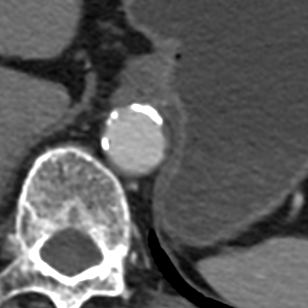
Axial CT angiogram image of the aorta.
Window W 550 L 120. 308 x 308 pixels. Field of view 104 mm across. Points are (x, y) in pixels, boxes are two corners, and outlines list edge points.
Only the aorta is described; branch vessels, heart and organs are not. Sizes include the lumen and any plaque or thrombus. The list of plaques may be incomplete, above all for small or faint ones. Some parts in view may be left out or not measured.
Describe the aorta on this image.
Aorta: outline (127, 103) (151, 105) (169, 135) (169, 144) (161, 160) (143, 172) (123, 172) (115, 168) (100, 145) (108, 114)
- finding: not aneurysmal, dissected or narrowed
- size: diameter about 23 mm
- contrast-filled lumen: outline (119, 107) (126, 107) (130, 113) (140, 113) (154, 125) (161, 126) (161, 160) (155, 166) (144, 168) (116, 159) (106, 130) (118, 118), near 220 HU
- calcified plaque: (105, 144), along the right wall; (114, 115), along the right anterior wall; (149, 111), along the left anterior wall